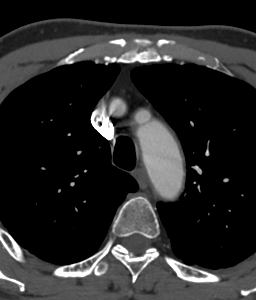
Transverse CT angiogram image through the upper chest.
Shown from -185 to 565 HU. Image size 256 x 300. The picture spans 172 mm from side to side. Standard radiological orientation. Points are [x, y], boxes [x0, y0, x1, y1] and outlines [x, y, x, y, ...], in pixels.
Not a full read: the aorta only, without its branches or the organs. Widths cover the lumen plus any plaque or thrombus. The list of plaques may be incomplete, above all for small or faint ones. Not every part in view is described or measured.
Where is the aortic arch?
[137, 120, 182, 197].
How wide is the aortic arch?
Seen along its length, about 24 mm in width.
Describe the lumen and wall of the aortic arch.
Lumen: about 290 HU.
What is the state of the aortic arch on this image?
Not aneurysmal, dissected or narrowed.